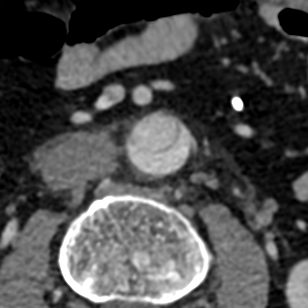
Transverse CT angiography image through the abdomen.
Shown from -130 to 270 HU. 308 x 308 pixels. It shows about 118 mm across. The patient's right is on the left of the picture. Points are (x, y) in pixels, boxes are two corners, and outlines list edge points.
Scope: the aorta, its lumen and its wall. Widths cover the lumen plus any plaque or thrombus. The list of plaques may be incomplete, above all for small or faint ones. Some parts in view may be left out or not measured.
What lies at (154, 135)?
True lumen of the abdominal aorta.
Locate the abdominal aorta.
Outline (149, 117) (174, 120) (190, 136) (183, 163) (165, 174) (144, 172) (128, 154) (128, 142) (135, 126).
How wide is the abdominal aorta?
Diameter about 23 mm.
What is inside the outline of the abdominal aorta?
True lumen: outline (149, 117) (174, 120) (174, 138) (176, 140) (182, 132) (183, 139) (174, 147) (169, 144) (160, 149) (157, 154) (137, 151) (132, 139) (135, 126) (142, 121) (148, 122), along the anterior wall. False lumen: outline (185, 132) (190, 136) (187, 156) (178, 168) (165, 174) (144, 172) (128, 154) (128, 147) (131, 146) (142, 155) (157, 155) (164, 149) (179, 145), on the posterior side, about 160 HU.
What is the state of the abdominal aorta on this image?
Dissection.